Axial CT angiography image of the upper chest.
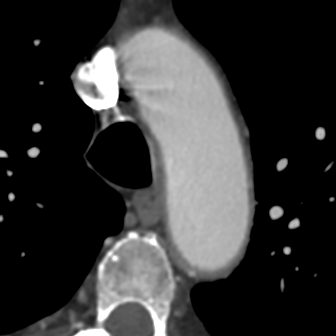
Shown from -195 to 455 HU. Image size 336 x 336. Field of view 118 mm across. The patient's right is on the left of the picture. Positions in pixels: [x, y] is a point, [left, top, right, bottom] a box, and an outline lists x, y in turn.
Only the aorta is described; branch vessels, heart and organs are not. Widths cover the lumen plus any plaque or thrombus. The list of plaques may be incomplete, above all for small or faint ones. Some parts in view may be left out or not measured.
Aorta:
Aortic arch [125, 31, 246, 268]: no aneurysm, dissection or stenosis, seen along its length, about 28 mm in width.
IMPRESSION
No aneurysm, dissection or stenosis here.